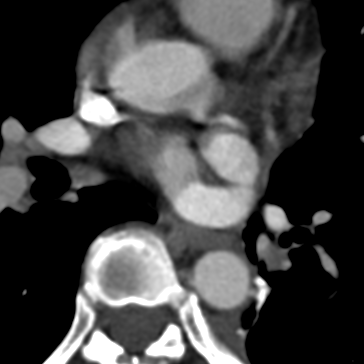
CT angiogram of the chest, axial slice.
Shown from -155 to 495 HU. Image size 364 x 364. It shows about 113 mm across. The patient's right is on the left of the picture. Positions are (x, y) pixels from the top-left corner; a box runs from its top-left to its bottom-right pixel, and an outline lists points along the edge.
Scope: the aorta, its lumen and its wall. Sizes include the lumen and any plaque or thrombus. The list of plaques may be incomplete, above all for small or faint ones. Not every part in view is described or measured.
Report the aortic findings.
Proximal ascending aorta: (109, 44)-(209, 112)
- finding: normal
- size: about 21 mm wide, cut at a slant
- lumen: about 290 HU
Descending thoracic aorta: (197, 253)-(246, 304)
- finding: normal
- size: 17 x 15 mm